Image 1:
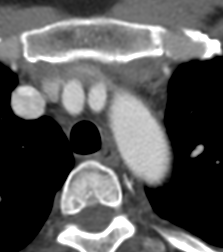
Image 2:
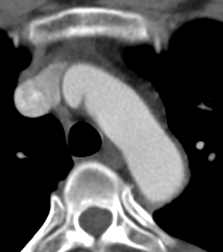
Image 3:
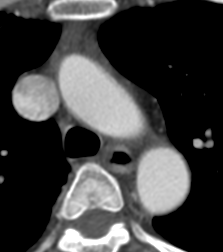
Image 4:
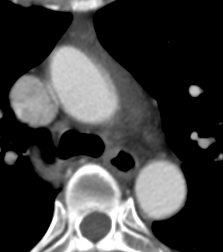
CT angiography of the aorta, axial stack going downward.
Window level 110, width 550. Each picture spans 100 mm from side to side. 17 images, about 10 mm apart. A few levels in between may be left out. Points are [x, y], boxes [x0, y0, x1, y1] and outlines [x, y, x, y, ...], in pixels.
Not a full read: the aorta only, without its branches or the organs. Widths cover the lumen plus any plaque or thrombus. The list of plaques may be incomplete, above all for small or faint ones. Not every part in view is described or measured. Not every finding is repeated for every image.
Image 2. Aortic arch outline [78, 64, 101, 68, 131, 88, 176, 146, 182, 160, 183, 180, 166, 201, 153, 204, 145, 197, 129, 169, 123, 152, 102, 132, 95, 118, 87, 111, 86, 105, 71, 99, 74, 70]: not aneurysmal, dissected or narrowed, seen along its length, about 23 mm in width.
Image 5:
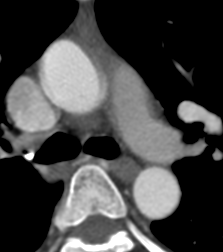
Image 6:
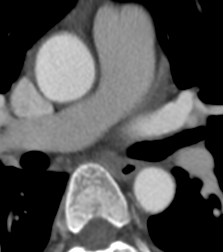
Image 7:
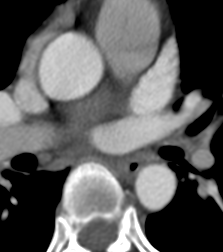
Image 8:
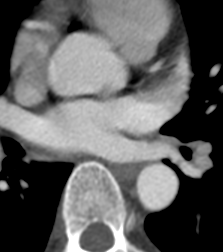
Image 5. Ascending aorta [41, 40, 106, 112]: no aneurysm, dissection or stenosis, about 26 mm wide, cut at a slant. Descending thoracic aorta [133, 167, 179, 217]: no aneurysm, dissection or stenosis, measuring 23 by 21 mm.
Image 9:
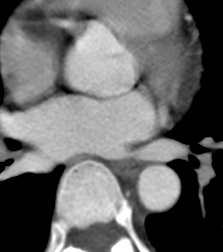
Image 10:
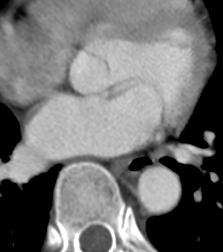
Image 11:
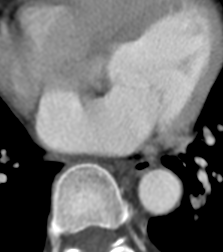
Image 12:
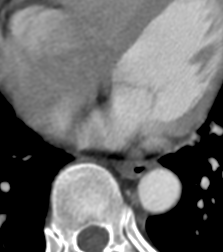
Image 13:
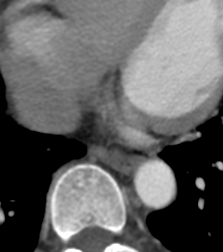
Image 10. Descending thoracic aorta [138, 167, 179, 213]: single lumen, without aneurysm or stenosis, about 20 mm across.
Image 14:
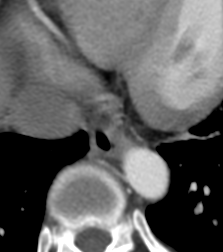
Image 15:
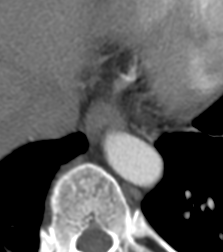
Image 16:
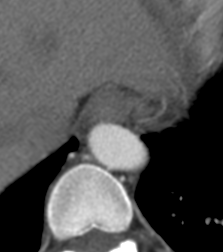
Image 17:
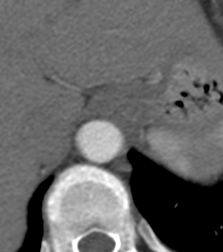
Image 15. Aorta [105, 131, 161, 186]: not aneurysmal, dissected or narrowed, about 19 mm wide, cut at a slant.
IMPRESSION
No aneurysm, dissection or stenosis on these images.